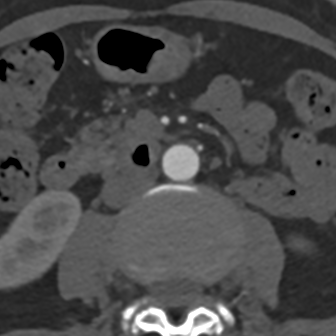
CT angiogram of the abdomen, axial slice.
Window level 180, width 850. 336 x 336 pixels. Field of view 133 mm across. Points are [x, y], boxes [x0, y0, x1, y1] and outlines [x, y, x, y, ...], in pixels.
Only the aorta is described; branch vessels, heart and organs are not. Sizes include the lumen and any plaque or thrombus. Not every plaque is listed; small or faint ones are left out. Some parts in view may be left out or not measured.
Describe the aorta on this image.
Abdominal aorta: [164, 147, 197, 178]
- finding: not aneurysmal, dissected or narrowed
- size: about 13 mm across